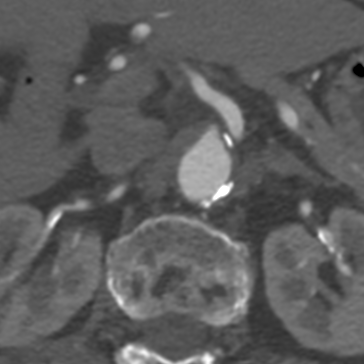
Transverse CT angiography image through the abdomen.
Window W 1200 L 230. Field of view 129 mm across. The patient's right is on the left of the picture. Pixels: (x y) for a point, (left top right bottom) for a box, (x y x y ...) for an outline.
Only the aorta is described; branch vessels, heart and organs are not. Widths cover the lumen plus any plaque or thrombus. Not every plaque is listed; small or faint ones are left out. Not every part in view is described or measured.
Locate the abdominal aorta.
(178 134 234 207).
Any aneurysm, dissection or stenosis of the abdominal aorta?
No aneurysm, dissection or stenosis.
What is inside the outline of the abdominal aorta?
Contrast-filled lumen: (203 166), about 440 HU. Wall calcification: (224 189), on the left posterior side; (229 141), on the left anterior side.
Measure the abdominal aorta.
Short axis about 20 mm (oblique cut).